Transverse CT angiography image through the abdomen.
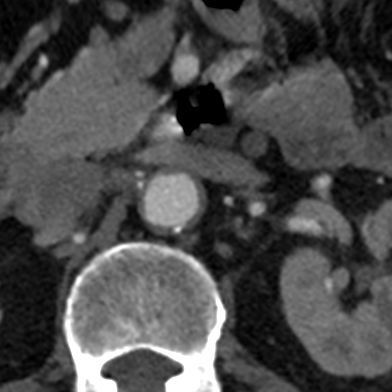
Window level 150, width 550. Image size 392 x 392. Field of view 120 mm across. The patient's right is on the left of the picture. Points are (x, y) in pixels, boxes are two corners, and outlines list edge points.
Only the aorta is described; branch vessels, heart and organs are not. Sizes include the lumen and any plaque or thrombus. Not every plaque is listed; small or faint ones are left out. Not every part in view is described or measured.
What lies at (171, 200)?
Contrast-filled lumen of the abdominal aorta.
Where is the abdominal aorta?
Outline (143, 175) (184, 175) (195, 186) (198, 213) (182, 231) (160, 229) (146, 217) (138, 189) (138, 180).
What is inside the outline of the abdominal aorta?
Contrast-filled lumen: outline (160, 175) (184, 175) (195, 188) (197, 207) (184, 224) (151, 222) (146, 217) (144, 197) (151, 182).
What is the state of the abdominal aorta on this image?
Single lumen, without aneurysm or stenosis.
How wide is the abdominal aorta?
20 x 17 mm.